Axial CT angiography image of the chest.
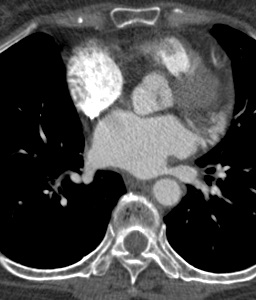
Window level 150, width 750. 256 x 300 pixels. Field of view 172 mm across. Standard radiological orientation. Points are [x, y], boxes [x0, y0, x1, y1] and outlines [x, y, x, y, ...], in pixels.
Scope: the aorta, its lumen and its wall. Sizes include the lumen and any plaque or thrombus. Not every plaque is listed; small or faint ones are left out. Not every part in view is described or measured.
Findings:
Descending thoracic aorta outline [163, 179, 174, 181, 178, 186, 178, 197, 171, 204, 160, 202, 154, 193, 155, 184]: not aneurysmal, dissected or narrowed, measuring 18 by 17 mm.
IMPRESSION
No aneurysm, dissection or stenosis here.